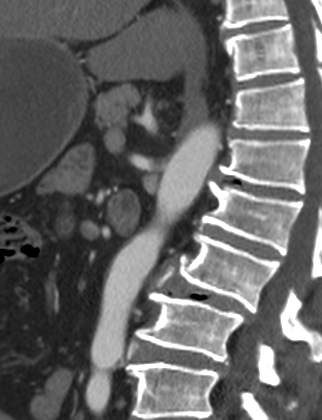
Sagittal CT angiogram reformat of the abdominal aorta.
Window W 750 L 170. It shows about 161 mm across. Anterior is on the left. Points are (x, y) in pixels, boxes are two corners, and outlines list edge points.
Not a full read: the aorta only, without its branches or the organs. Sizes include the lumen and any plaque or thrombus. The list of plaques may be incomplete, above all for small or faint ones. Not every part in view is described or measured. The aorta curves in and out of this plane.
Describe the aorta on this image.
Abdominal aorta outline (203, 128) (213, 128) (217, 145) (201, 184) (187, 204) (174, 212) (164, 212) (164, 208) (159, 206) (159, 190) (166, 173) (165, 168) (190, 136): single lumen, without aneurysm or stenosis, cut off-center by this plane.
Abdominal aorta outline (144, 234) (159, 234) (160, 242) (156, 248) (155, 258) (139, 282) (132, 298) (135, 300) (131, 305) (131, 310) (126, 312) (122, 329) (122, 350) (119, 359) (113, 363) (115, 368) (99, 369) (92, 356) (92, 348) (104, 317) (106, 285) (118, 255) (138, 236): no aneurysm, dissection or stenosis, up to about 16 mm wide on this picture.